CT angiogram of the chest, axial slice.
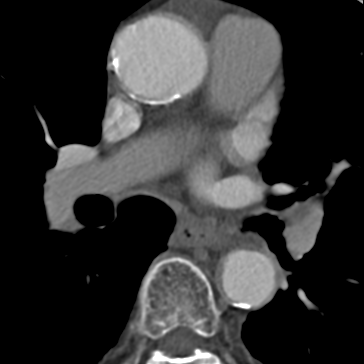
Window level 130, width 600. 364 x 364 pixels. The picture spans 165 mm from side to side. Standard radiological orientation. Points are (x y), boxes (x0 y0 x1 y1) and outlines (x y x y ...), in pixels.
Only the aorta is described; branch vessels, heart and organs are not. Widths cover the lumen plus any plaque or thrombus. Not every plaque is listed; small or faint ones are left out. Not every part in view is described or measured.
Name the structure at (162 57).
Lumen of the ascending aorta.
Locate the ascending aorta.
(109 16 207 103).
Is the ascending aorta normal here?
Mild dilatation; no dissection or stenosis.
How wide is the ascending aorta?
Measuring 44 by 40 mm.
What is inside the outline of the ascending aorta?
Lumen: about 230 HU. Wall calcification: (115 62), along the right wall.
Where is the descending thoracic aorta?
(215 249 277 308).
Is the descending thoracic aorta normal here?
No aneurysm, dissection or stenosis.
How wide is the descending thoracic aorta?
About 28 mm across.
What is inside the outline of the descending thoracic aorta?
Lumen: (248 276). Non-calcified plaque or thrombus: outline (220 260 223 260 222 293 218 292 219 286 215 285 215 271), on the right side, about 70 HU. Wall calcification: (243 305), along the posterior wall.